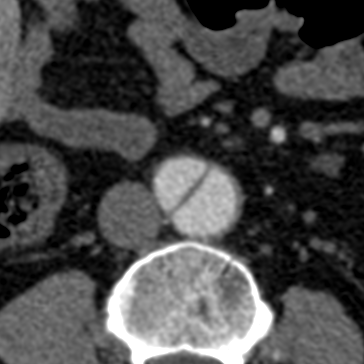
Axial CT angiography image of the abdomen.
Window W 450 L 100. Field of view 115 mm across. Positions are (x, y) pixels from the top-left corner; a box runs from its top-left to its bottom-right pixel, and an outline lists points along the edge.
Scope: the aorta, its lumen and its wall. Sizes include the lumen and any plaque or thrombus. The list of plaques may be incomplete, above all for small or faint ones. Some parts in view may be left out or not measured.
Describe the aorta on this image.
[{"segment": "abdominal aorta", "location": "outline (181, 157) (217, 167) (232, 180) (235, 218) (219, 234) (189, 236) (181, 232) (166, 219) (157, 202) (155, 176) (159, 168) (166, 161)", "finding": "dissection", "size": "short axis about 23 mm (oblique cut)", "true lumen": "outline (181, 157) (203, 161) (208, 172) (188, 189) (179, 202) (180, 208) (167, 211) (157, 202) (156, 175) (166, 161), on the right anterior side, near 190 HU", "false lumen": "outline (213, 171) (221, 173) (235, 187) (235, 218) (219, 234) (189, 236) (180, 231) (176, 212) (191, 202), on the left posterior side, about 190 HU"}]